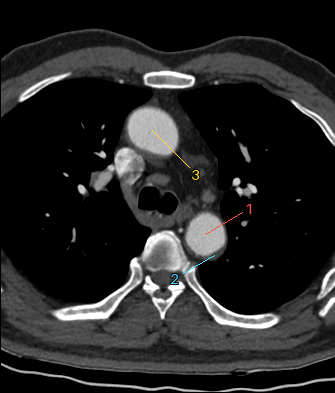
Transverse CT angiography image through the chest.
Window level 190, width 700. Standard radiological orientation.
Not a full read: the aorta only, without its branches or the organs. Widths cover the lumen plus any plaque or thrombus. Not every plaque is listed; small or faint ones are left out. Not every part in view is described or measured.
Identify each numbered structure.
1. Contrast-filled lumen of the descending aorta.
2. Non-calcified plaque or thrombus in the descending aorta.
3. Contrast-filled lumen of the ascending aorta.
No aneurysm, dissection or stenosis here. Atherosclerosis, with non-calcified plaque or thrombus.